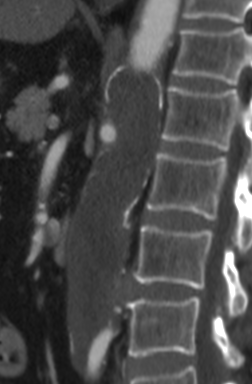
CT angiography of the abdomen, sagittal view.
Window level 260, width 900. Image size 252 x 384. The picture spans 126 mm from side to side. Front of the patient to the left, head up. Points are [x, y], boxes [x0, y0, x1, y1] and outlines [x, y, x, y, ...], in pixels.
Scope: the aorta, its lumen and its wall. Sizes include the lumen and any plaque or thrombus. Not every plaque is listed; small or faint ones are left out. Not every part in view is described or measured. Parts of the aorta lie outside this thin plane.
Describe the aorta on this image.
Descending aorta [131, 0, 178, 61]: single lumen, without aneurysm or stenosis, only partly in this plane.
Aorta from the diaphragm to the abdominal part outline [131, 54, 160, 64, 156, 153, 125, 229, 128, 267, 120, 291, 120, 320, 112, 324, 110, 340, 71, 340, 66, 323, 66, 244, 86, 193, 89, 171, 105, 144, 101, 128, 106, 84, 114, 64, 133, 62]: part of a dissection that this cut does not show well, greatest width here about 31 mm. True lumen: outline [105, 329, 110, 329, 112, 332, 109, 340, 97, 340, 97, 336]; outline [105, 124, 114, 128, 114, 136, 110, 141, 101, 138, 101, 128]; outline [132, 54, 153, 59, 153, 66, 148, 69, 137, 68, 133, 63]. False lumen: outline [132, 65, 152, 69, 158, 88, 156, 153, 140, 192, 124, 209, 128, 267, 120, 319, 110, 318, 112, 327, 93, 340, 75, 340, 66, 323, 66, 244, 89, 171, 107, 150, 105, 143, 114, 140, 115, 128, 105, 122, 106, 84], about 20 HU.